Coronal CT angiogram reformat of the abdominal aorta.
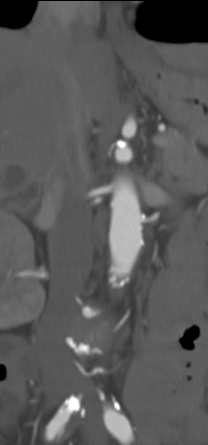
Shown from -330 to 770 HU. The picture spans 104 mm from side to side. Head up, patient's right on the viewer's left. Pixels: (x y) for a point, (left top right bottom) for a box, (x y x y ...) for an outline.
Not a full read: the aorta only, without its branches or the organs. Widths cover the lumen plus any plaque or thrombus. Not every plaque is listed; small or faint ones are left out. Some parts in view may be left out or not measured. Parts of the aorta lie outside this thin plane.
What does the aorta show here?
Abdominal aorta outline (119 177 128 177 132 185 140 185 142 190 137 195 144 217 144 244 138 252 139 264 131 270 126 285 108 286 105 281 107 270 112 269 108 230 113 196 109 190): no aneurysm, dissection or stenosis, up to about 17 mm wide on this picture.